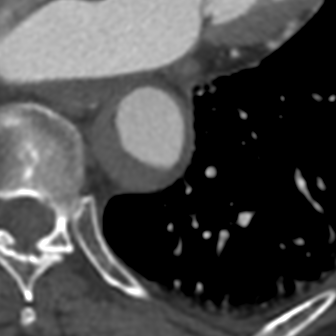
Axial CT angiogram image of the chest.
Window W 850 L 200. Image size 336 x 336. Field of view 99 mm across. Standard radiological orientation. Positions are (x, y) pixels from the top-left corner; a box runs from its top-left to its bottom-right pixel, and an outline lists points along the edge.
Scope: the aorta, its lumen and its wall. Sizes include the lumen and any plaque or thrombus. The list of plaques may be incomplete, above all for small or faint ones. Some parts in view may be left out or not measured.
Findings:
Descending aorta (101, 87)-(189, 180): dissected, with a true and a false lumen, 28 x 26 mm. True lumen: outline (136, 87) (156, 87) (166, 92) (178, 109) (182, 139) (178, 157) (168, 166) (145, 162) (124, 148) (117, 113) (120, 103), about 320 HU. False lumen: (122, 159), along the right posterior wall, about 70 HU.
Impression:
Dissection of the descending aorta.